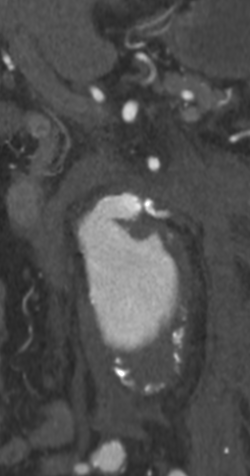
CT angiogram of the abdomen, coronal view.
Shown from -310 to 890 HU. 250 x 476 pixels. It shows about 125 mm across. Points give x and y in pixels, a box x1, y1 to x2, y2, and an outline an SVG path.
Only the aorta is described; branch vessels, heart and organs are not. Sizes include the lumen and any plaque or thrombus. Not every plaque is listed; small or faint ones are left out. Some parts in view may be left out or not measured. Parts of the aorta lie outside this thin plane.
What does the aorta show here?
[{"segment": "abdominal aorta", "location": "x1=76 y1=193 x2=194 y2=391", "finding": "aneurysmal", "size": "up to about 48 mm wide on this picture", "contrast-filled lumen": "outline M105 196L136 213L130 218L114 215L116 228L139 241L156 234L176 266L175 306H169L171 312L156 336L134 349H116L105 343L90 297L88 253L79 224Z, near 460 HU", "non-calcified wall material": "(x=142, y=228); (x=150, y=363); (x=183, y=288)", "calcified plaque": "(x=121, y=373); (x=147, y=203)"}]